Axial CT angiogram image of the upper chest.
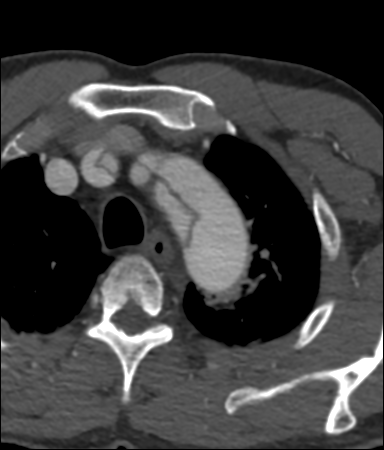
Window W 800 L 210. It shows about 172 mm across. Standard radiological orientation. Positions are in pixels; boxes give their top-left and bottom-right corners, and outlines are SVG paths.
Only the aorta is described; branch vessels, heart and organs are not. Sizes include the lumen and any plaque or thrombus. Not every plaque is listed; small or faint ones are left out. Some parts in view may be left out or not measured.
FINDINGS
Aortic arch x1=158 y1=159 x2=245 y2=290: dissection, with two lumens, cut lengthwise, about 27 mm wide. True lumen: outline M159 184L165 187L167 194L178 203L177 207L188 216L187 229L183 235L174 227L171 213L158 199Z. False lumen: (x=217, y=250), near 310 HU.
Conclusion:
Dissection of the aortic arch.